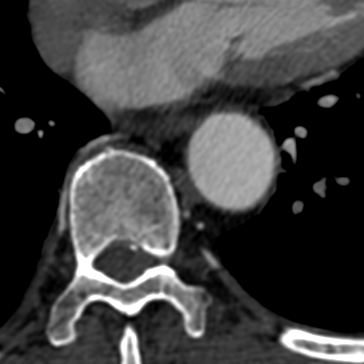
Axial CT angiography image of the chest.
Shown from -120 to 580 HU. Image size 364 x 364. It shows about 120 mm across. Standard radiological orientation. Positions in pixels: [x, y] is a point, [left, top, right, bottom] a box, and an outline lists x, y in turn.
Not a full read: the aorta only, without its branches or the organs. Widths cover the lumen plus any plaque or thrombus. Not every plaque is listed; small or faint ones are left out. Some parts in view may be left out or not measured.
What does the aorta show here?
Descending aorta [189, 113, 275, 209]: mildly dilated, about 31 mm across.